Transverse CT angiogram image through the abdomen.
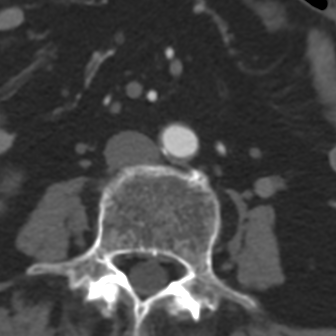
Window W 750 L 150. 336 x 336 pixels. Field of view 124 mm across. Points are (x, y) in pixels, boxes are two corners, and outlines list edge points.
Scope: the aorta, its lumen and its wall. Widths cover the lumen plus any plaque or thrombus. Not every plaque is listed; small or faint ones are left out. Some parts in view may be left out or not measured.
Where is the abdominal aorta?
Outline (170, 124) (184, 124) (196, 136) (196, 152) (187, 161) (171, 161) (160, 150) (160, 134).
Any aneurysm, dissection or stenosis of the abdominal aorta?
Not aneurysmal, dissected or narrowed.
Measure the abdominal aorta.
Measuring 15 by 13 mm.
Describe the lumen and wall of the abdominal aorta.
Lumen: outline (172, 124) (184, 126) (196, 136) (197, 147) (192, 154) (179, 158) (164, 147) (162, 134), about 330 HU.